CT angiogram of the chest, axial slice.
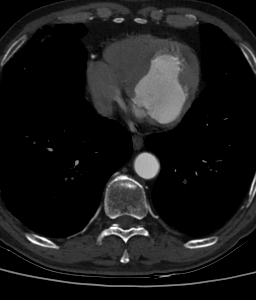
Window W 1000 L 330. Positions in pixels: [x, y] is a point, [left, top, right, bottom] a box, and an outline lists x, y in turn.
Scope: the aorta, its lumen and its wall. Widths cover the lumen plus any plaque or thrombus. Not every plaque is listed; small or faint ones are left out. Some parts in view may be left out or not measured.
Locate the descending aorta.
[135, 153, 158, 177].
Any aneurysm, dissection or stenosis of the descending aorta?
Single lumen, without aneurysm or stenosis.
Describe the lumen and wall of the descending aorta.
Patent lumen: about 520 HU.